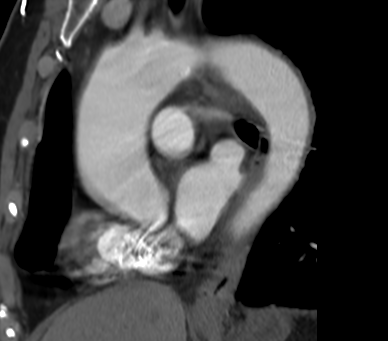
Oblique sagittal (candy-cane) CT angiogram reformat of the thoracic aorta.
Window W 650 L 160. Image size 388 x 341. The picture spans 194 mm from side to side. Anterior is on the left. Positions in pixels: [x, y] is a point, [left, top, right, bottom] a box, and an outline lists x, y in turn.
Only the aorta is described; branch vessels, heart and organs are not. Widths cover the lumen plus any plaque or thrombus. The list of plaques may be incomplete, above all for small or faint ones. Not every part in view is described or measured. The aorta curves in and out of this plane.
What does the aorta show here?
Aorta from the ascending part to the arch: outline [152, 34, 161, 34, 167, 41, 179, 41, 204, 50, 205, 60, 178, 80, 151, 109, 138, 153, 136, 171, 140, 190, 112, 190, 109, 197, 103, 190, 94, 190, 81, 172, 78, 141, 81, 102, 107, 49, 135, 36]
- finding: borderline in width in the ascending part, below aneurysm size; no dissection or stenosis
- size: greatest width here about 36 mm
Aorta from the arch to the descending thoracic part: outline [202, 36, 246, 36, 270, 44, 296, 67, 314, 104, 316, 120, 306, 149, 311, 152, 301, 170, 240, 230, 235, 224, 251, 197, 245, 192, 251, 190, 254, 171, 268, 164, 271, 132, 251, 99, 226, 77, 220, 65, 208, 60, 208, 49, 210, 53, 215, 42]
- finding: not aneurysmal, dissected or narrowed
- size: greatest width here about 27 mm
- non-calcified wall material: outline [211, 36, 246, 36, 270, 44, 296, 67, 311, 94, 316, 119, 300, 170, 297, 167, 308, 132, 308, 112, 294, 74, 282, 60, 258, 45, 220, 45]; outline [261, 166, 266, 167, 266, 173, 260, 185, 252, 191, 251, 184, 255, 180, 255, 172]